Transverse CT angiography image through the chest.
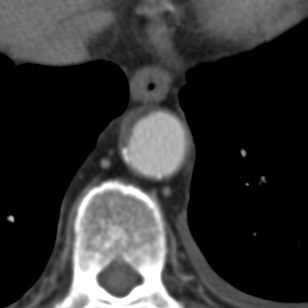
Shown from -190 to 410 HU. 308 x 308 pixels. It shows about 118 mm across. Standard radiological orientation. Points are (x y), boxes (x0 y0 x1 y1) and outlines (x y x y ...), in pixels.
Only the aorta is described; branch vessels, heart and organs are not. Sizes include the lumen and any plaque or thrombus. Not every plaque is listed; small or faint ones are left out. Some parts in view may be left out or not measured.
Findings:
Descending thoracic aorta (121 107 188 174): not aneurysmal, dissected or narrowed, diameter about 26 mm. Lumen: outline (154 113 167 113 176 118 185 132 180 163 167 174 141 173 128 162 126 154 133 127 142 118), about 220 HU. Non-calcified plaque or thrombus: outline (146 107 163 107 165 111 142 117 132 127 127 146 121 146 121 132 125 123), along the right anterior wall, about 20 HU.
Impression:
No aneurysm, dissection or stenosis here. Atherosclerosis, with non-calcified plaque or thrombus.